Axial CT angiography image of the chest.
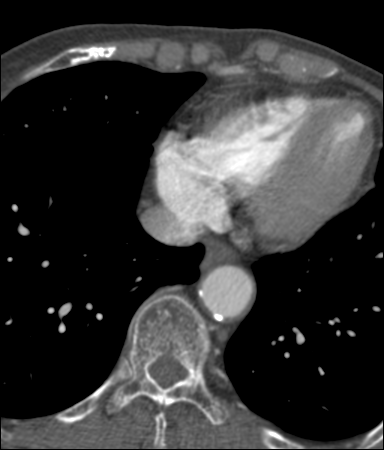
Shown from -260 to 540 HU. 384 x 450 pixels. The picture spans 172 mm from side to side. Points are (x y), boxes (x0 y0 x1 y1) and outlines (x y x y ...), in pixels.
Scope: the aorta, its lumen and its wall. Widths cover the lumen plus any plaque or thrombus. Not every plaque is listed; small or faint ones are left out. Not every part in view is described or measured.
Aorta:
Descending aorta (200 267 251 320): single lumen, without aneurysm or stenosis, about 23 mm across. Calcified plaque: (201 293), along the right wall; (218 317), along the posterior wall.
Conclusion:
No aneurysm, dissection or stenosis here. Atherosclerosis, with aortic wall calcification.